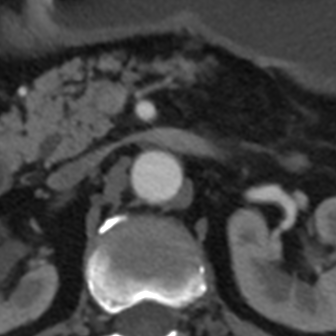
Transverse CT angiogram image through the abdomen.
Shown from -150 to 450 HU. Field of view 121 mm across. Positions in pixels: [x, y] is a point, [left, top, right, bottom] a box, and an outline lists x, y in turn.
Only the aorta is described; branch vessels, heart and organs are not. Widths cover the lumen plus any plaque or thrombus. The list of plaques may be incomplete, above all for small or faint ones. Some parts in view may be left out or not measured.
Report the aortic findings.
Abdominal aorta [132, 151, 180, 200]: single lumen, without aneurysm or stenosis, about 18 mm across.